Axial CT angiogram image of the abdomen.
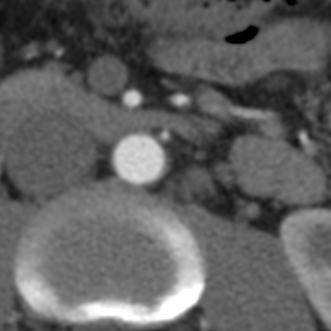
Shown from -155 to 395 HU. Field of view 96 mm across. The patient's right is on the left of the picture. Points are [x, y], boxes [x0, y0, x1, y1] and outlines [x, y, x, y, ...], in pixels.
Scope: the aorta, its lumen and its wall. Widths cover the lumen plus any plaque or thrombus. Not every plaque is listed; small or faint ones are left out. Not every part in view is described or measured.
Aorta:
Abdominal aorta [114, 135, 163, 182]: single lumen, without aneurysm or stenosis, about 14 mm across.
Conclusion:
No aneurysm, dissection or stenosis here.